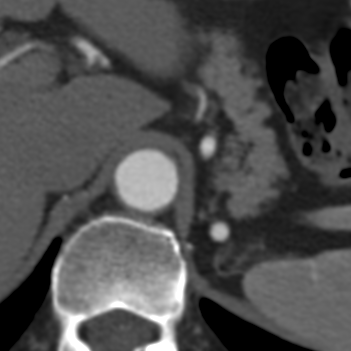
Axial CT angiography image of the aorta.
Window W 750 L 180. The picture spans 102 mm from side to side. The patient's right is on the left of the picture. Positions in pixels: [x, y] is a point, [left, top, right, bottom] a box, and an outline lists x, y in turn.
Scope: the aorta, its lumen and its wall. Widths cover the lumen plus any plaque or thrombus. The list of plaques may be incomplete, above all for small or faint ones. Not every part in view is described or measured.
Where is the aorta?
[114, 149, 178, 210].
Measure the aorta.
Measuring 19 by 18 mm.
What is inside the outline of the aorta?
Lumen: near 350 HU.
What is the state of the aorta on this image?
Not aneurysmal, dissected or narrowed.